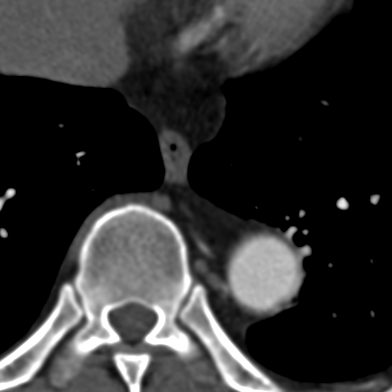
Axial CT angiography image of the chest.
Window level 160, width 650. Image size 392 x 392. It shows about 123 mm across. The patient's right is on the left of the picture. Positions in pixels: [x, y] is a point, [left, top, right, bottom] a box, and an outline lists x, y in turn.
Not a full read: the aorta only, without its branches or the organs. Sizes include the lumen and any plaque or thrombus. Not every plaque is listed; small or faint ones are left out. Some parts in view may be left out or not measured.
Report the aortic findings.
Descending aorta [231, 240, 294, 307]: no aneurysm, dissection or stenosis, measuring 22 by 20 mm.